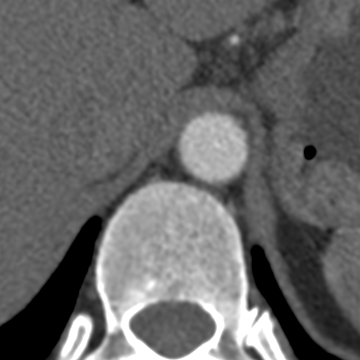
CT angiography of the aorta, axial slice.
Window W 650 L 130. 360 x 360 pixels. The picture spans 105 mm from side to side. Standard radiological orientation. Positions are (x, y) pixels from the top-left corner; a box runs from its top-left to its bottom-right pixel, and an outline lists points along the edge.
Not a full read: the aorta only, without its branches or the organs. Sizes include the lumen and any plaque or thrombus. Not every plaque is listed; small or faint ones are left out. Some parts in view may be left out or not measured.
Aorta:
Aorta (181, 113)-(245, 181): not aneurysmal, dissected or narrowed, about 20 mm across. Patent lumen: near 250 HU.
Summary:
No aneurysm, dissection or stenosis here.